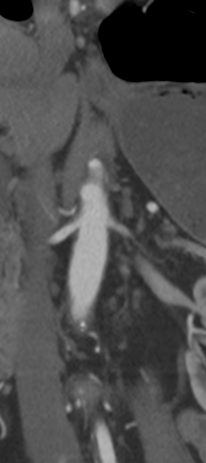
Coronal CT angiography reformat of the abdominal aorta.
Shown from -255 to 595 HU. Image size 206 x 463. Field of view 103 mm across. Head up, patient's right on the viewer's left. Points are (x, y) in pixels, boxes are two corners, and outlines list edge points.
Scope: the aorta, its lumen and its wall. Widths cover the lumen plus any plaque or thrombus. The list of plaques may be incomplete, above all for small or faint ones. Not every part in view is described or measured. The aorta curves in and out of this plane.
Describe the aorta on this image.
Abdominal aorta (69, 184)-(110, 330): single lumen, without aneurysm or stenosis, greatest width here about 16 mm.